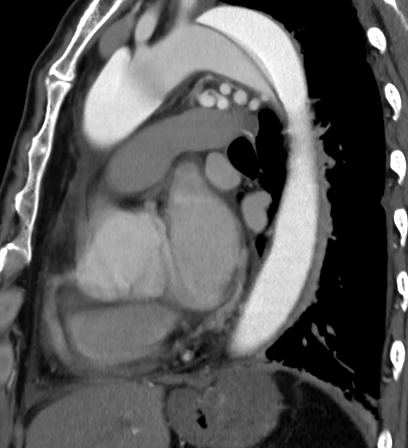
CT angiography, oblique sagittal view along the aortic arch.
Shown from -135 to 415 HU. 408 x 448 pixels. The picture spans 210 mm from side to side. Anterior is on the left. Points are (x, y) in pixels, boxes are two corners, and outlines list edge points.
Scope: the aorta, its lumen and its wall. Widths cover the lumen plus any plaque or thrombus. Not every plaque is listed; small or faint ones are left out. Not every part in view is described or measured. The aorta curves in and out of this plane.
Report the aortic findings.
Aorta from the ascending part to the descending thoracic part: (84, 6)-(332, 353)
- finding: dissection
- size: greatest width here about 36 mm
- true lumen: (185, 53), near 250 HU
- false lumen: outline (124, 55) (129, 55) (131, 60) (133, 58) (137, 60) (136, 64) (125, 65) (134, 66) (141, 73) (139, 83) (145, 89) (143, 92) (145, 96) (140, 98) (160, 99) (161, 102) (125, 137) (108, 146) (97, 145) (88, 138) (84, 131) (85, 101) (90, 88) (105, 65); outline (212, 8) (215, 9) (214, 28) (197, 19); outline (221, 6) (262, 14) (292, 41) (307, 88) (307, 127) (316, 178) (316, 239) (299, 296) (276, 331) (243, 353) (234, 346) (234, 334) (272, 249) (296, 140) (288, 132) (287, 112) (274, 86) (267, 78) (261, 79) (262, 68) (218, 30)
- non-calcified plaque or thrombus: (311, 101); outline (312, 127) (321, 128) (316, 136) (329, 156) (322, 164) (322, 175) (328, 185) (324, 200) (331, 221) (312, 301) (299, 308) (283, 334) (276, 335) (300, 296) (317, 239)
The ascending aorta is involved: Stanford type A.